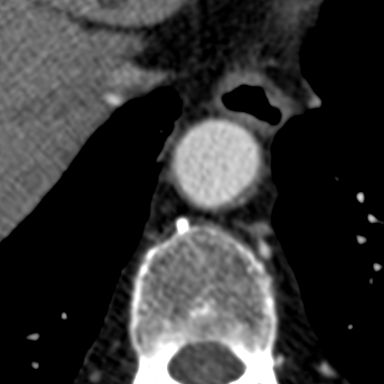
Transverse CT angiogram image through the chest.
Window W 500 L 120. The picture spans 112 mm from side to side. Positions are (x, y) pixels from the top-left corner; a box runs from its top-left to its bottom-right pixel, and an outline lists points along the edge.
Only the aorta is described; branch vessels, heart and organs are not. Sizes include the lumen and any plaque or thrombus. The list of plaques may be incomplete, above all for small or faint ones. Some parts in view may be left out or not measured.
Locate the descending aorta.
Outline (206, 120) (236, 122) (258, 146) (255, 179) (229, 202) (218, 206) (193, 202) (174, 174) (176, 146) (192, 127).
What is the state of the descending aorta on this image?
Not aneurysmal, dissected or narrowed.
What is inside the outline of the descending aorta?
Lumen: about 250 HU.
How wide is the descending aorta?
Measuring 26 by 24 mm.